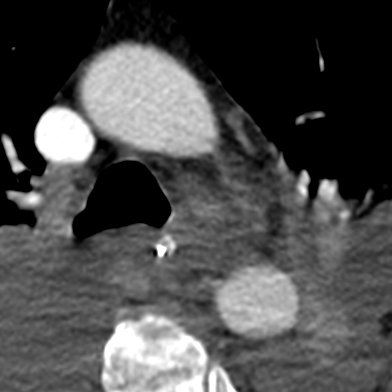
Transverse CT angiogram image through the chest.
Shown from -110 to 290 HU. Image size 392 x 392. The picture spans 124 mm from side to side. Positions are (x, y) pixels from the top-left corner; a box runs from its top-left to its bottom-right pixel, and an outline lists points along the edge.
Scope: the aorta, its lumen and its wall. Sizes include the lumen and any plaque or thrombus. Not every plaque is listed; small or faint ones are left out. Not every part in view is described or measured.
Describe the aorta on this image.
Ascending aorta (81, 45)-(216, 154): not aneurysmal, dissected or narrowed, about 31 mm wide, cut at a slant.
Descending aorta (215, 266)-(299, 335): single lumen, without aneurysm or stenosis, measuring 27 by 22 mm.